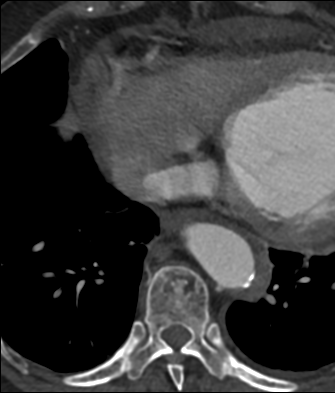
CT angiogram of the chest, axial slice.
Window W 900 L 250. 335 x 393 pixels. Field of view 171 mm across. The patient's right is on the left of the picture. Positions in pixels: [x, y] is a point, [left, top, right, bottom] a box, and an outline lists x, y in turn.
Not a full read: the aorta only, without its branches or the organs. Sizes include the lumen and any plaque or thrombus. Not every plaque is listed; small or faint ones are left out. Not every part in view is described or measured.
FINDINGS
Descending aorta [182, 215, 270, 299]: single lumen, without aneurysm or stenosis, cut lengthwise, about 29 mm wide. Patent lumen: [223, 253], near 340 HU. Non-calcified plaque or thrombus: [263, 274], near 60 HU. Wall calcification: [251, 277].
Impression:
No aneurysm, dissection or stenosis here. Atherosclerosis, with calcified plaque and non-calcified plaque or thrombus.